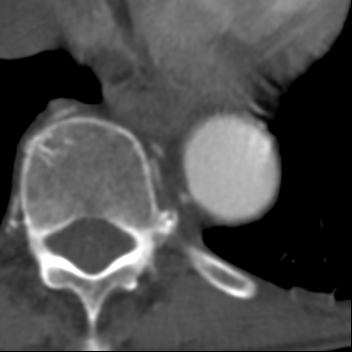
Transverse CT angiogram image through the aorta.
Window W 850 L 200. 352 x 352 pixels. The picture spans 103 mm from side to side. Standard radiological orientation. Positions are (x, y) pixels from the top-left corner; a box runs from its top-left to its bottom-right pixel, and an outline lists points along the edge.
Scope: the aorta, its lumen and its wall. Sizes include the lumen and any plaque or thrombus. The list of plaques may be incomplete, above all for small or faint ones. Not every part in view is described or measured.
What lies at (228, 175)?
Patent lumen of the aorta.
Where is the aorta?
(184, 115)-(275, 220).
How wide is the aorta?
About 29 mm across.
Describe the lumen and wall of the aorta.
Patent lumen: near 360 HU.
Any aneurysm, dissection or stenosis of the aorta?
Not aneurysmal, dissected or narrowed.